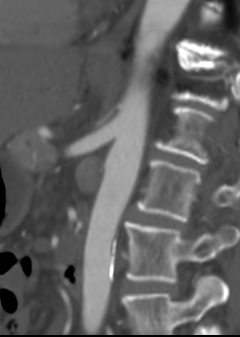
CT angiogram of the abdomen, sagittal view.
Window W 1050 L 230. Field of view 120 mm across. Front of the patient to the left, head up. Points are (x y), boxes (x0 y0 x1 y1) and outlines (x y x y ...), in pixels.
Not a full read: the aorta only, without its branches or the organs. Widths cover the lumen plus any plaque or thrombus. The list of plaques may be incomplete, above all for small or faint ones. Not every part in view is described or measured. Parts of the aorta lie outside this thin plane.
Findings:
Descending thoracic aorta outline (148 0 187 1 178 18 164 32 157 44 149 53 140 55 141 27): no aneurysm, dissection or stenosis, only partly in this plane.
Abdominal aorta outline (131 89 141 89 146 103 142 152 135 180 112 234 115 258 107 300 95 330 88 330 84 316 86 242 93 209 105 178 106 160 115 140 106 135 105 127 118 116): no aneurysm, dissection or stenosis, greatest width here about 16 mm. Calcified plaque: (111 270).
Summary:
No aneurysm, dissection or stenosis here. Atherosclerosis, with calcified plaque.